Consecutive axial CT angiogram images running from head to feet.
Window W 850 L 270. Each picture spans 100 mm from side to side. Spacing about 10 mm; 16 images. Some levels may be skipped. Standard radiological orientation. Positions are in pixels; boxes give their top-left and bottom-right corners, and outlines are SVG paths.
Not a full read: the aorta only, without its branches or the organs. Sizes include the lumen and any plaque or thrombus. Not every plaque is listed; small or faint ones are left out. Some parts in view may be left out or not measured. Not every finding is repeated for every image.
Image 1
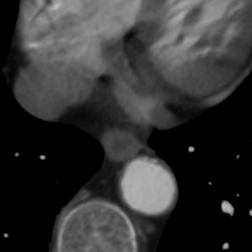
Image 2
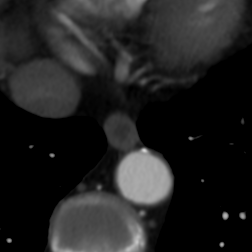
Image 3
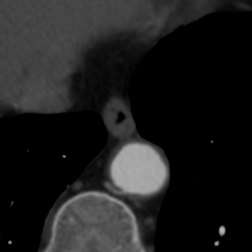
Image 2. Descending thoracic aorta x1=117 y1=149 x2=171 y2=205: not aneurysmal, dissected or narrowed, 23 x 22 mm.
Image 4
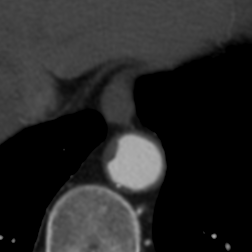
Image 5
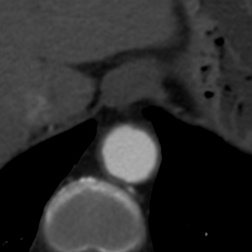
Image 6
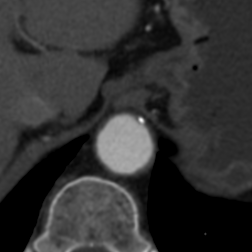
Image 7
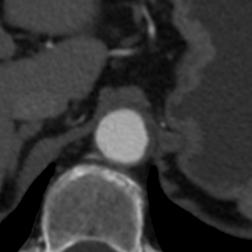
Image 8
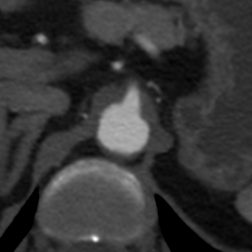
Image 5. Aorta x1=96 y1=122 x2=161 y2=187: not aneurysmal, dissected or narrowed, measuring 26 by 25 mm. Patent lumen: (x=129, y=154).
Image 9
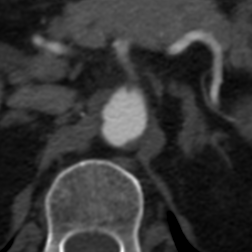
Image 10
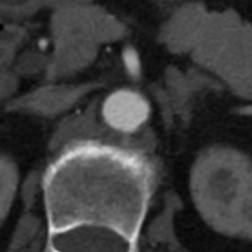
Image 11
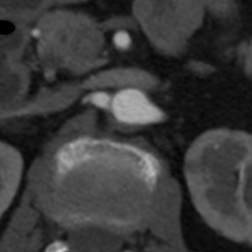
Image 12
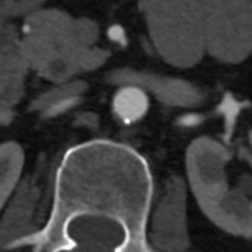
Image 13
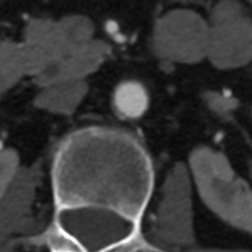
Image 9. Aorta x1=100 y1=88 x2=148 y2=148: no aneurysm, dissection or stenosis, about 19 mm wide, cut at a slant.
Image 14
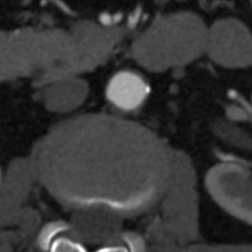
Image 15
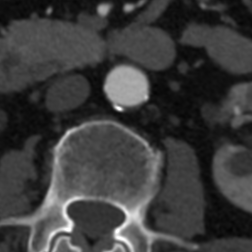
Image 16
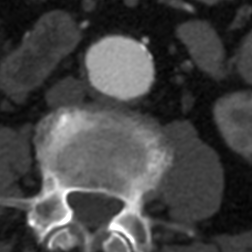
Image 16. Abdominal aorta x1=79 y1=36 x2=154 y2=106: aneurysm, 31 x 28 mm. Patent lumen: (x=121, y=59). Non-calcified wall material: (x=105, y=99), on the right posterior side.
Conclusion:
Aneurysm of the abdominal aorta, seen on image 16, widest on image 16 (short axis about 28 mm). Calcified and non-calcified wall material.